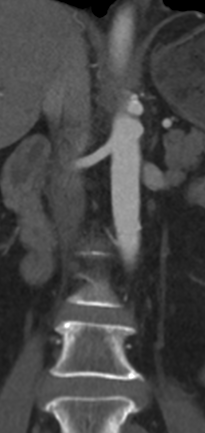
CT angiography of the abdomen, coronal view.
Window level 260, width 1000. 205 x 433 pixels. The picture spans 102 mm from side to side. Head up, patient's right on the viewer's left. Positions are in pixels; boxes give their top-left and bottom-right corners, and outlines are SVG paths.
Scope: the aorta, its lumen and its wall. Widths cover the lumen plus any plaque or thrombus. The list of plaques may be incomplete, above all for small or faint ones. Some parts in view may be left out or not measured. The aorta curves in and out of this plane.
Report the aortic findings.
Descending thoracic aorta x1=112 y1=15 x2=131 y2=60: not aneurysmal, dissected or narrowed, only partly in this plane.
Abdominal aorta x1=104 y1=99 x2=143 y2=259: not aneurysmal, dissected or narrowed, only partly in this plane.